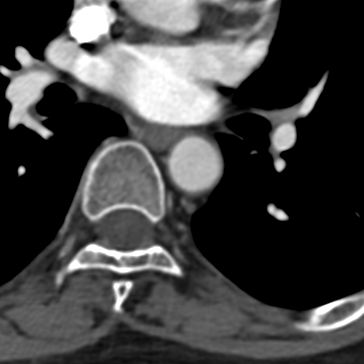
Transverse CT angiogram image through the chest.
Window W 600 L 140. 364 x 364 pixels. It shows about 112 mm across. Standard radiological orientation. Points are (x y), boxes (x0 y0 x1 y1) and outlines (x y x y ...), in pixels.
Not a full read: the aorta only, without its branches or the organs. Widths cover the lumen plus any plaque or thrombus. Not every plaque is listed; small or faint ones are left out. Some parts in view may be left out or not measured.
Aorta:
Descending aorta (169 136 218 189): normal, about 16 mm across. Patent lumen: near 270 HU.
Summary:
Normal aorta here.